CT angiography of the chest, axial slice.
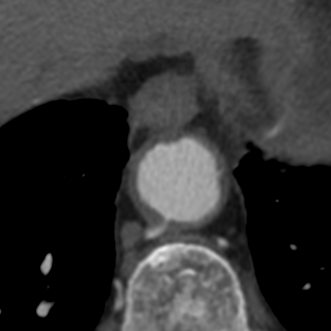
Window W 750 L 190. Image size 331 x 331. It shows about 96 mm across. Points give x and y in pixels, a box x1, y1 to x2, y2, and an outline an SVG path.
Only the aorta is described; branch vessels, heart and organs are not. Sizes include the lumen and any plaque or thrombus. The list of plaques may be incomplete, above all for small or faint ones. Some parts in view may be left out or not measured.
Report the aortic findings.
Descending aorta: outline M162 134L197 136L221 160V201L197 225H156L132 201V159L149 140Z
- finding: single lumen, without aneurysm or stenosis
- size: diameter about 28 mm
- lumen: outline M181 138L200 143L212 155L217 172L216 204L197 220H165L141 196L137 185L139 164L146 152L160 143H176Z
- non-calcified wall material: (x=150, y=213), on the right posterior side, near 50 HU